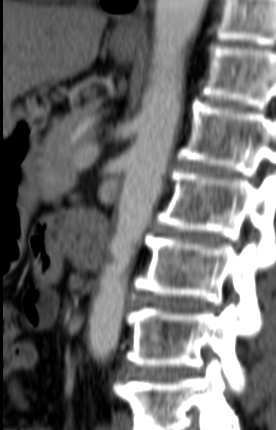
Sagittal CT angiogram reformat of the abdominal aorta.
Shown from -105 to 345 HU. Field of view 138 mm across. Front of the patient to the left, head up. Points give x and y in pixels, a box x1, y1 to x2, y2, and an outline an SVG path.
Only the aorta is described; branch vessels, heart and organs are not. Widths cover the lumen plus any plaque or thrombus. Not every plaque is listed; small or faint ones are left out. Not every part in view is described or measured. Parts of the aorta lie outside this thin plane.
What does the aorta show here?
Aorta from the descending thoracic part to the abdominal part outline M156 0H209L179 52L187 65L178 115L161 189L122 274L126 305L116 343L96 355L91 316L114 260L109 247L119 222L123 164L138 137L132 124L151 85Z: single lumen, without aneurysm or stenosis, greatest width here about 20 mm. Non-calcified wall material: (x=183, y=66).